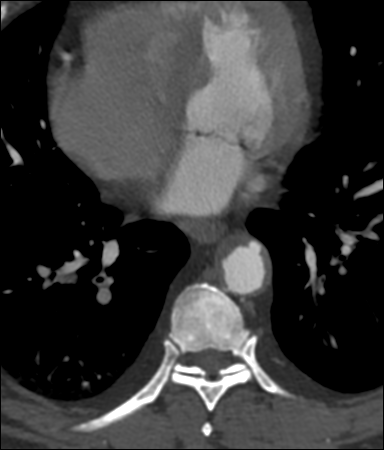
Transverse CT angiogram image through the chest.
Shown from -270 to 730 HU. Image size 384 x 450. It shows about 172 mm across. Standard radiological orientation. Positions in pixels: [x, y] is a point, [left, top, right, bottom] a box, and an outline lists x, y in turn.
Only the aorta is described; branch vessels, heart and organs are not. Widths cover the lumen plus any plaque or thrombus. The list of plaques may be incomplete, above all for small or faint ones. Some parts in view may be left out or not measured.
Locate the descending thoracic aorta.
[225, 245, 270, 293].
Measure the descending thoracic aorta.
About 21 mm across.
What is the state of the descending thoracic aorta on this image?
Single lumen, without aneurysm or stenosis.
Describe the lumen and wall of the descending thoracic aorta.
Contrast-filled lumen: outline [249, 246, 258, 247, 257, 254, 263, 270, 260, 285, 250, 291, 233, 290, 227, 281, 225, 261, 238, 248]. Non-calcified plaque or thrombus: [267, 269], along the left wall, about 80 HU.